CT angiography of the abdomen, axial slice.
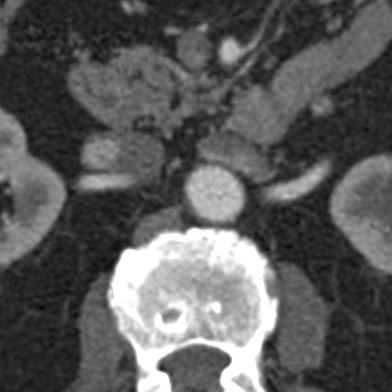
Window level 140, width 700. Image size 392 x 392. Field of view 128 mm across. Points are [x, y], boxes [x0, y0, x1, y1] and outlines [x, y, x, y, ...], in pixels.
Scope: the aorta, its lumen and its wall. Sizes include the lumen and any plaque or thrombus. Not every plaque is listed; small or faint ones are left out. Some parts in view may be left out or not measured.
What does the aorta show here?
Abdominal aorta: [188, 159, 242, 222]
- finding: not aneurysmal, dissected or narrowed
- size: short axis about 17 mm (oblique cut)